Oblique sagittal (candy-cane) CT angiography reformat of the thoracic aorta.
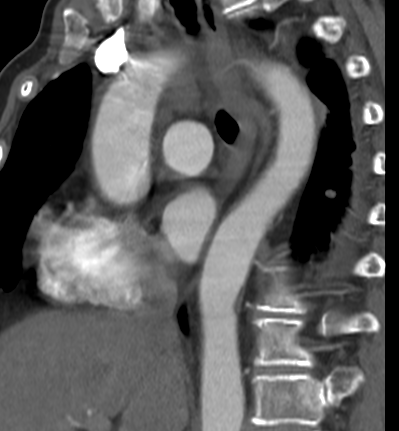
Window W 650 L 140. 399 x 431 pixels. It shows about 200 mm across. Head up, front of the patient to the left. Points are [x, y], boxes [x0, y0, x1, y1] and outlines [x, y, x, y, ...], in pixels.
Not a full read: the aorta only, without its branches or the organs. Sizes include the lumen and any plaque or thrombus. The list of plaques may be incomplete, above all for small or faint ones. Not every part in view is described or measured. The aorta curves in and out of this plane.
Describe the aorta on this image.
Aorta from the ascending part to the arch [92, 51, 178, 175]: not aneurysmal, dissected or narrowed, up to about 28 mm wide on this picture.
Descending aorta outline [261, 64, 286, 69, 305, 89, 318, 117, 317, 139, 296, 188, 265, 225, 235, 314, 245, 430, 202, 430, 199, 287, 205, 259, 227, 212, 270, 168, 281, 127, 264, 97, 270, 94, 261, 72, 258, 78, 254, 70]: not aneurysmal, dissected or narrowed, cut off-center by this plane. Non-calcified plaque or thrombus: outline [241, 286, 245, 288, 238, 312, 235, 313, 234, 302]; [273, 157]; outline [267, 96, 276, 104, 278, 115, 271, 112].